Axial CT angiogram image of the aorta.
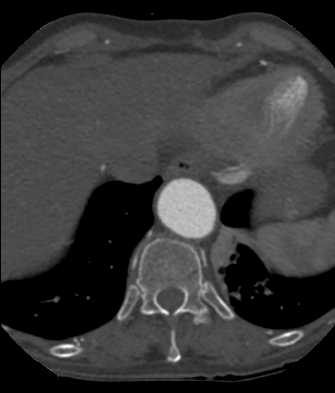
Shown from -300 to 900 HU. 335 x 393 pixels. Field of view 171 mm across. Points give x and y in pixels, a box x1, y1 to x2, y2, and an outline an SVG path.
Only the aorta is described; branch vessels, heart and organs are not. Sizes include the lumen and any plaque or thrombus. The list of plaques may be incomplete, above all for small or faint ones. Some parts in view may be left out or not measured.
Aorta:
Aorta outline M176 179H190L201 185L209 194L214 206V220L208 233L202 236H183L162 221L159 215L161 193L170 182Z: single lumen, without aneurysm or stenosis, about 27 mm wide, cut at a slant.
Summary:
No aneurysm, dissection or stenosis here.